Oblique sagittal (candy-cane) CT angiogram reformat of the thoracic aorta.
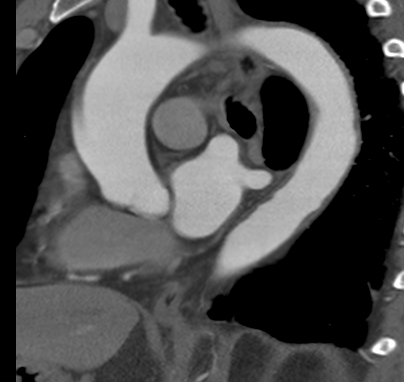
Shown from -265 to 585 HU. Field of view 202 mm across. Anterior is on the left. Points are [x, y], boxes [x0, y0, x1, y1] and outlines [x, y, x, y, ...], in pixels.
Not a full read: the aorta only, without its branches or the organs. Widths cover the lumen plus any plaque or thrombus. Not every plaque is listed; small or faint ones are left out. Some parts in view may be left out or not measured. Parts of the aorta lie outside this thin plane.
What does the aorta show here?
Aorta from the ascending part to the arch: outline [161, 35, 193, 43, 199, 47, 199, 54, 172, 75, 147, 107, 142, 122, 142, 141, 147, 162, 85, 162, 76, 144, 75, 127, 84, 119, 85, 91, 94, 69, 117, 43]
- finding: no aneurysm, dissection or stenosis
- size: up to about 32 mm wide on this picture
Aorta from the arch to the descending thoracic part: outline [262, 27, 300, 31, 325, 49, 342, 74, 347, 92, 353, 94, 357, 142, 344, 176, 305, 226, 251, 262, 226, 271, 220, 260, 229, 231, 266, 201, 290, 173, 297, 172, 311, 127, 306, 87, 287, 68, 241, 41, 247, 30]
- finding: single lumen, without aneurysm or stenosis
- size: greatest width here about 24 mm
- non-calcified wall material: outline [255, 207, 257, 210, 252, 213, 252, 216, 236, 227, 237, 222]; outline [317, 207, 319, 210, 310, 217, 305, 226, 294, 232, 293, 230, 303, 217]; outline [305, 89, 313, 97, 320, 111, 313, 138, 308, 147, 306, 141, 311, 127, 312, 111]